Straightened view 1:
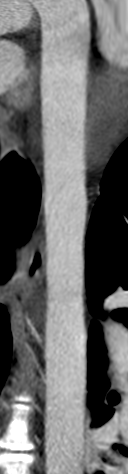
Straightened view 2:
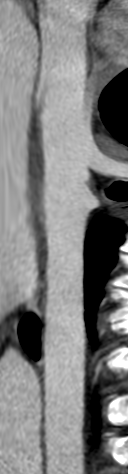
Straightened (curved planar) CT angiography reformats of the aorta in two planes at right angles.
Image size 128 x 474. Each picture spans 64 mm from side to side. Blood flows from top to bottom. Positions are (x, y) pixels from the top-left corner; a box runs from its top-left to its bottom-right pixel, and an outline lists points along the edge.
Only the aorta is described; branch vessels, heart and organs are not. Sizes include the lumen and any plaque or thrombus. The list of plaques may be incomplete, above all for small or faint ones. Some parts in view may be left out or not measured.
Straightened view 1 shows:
Aorta from the ascending part to the descending thoracic part (31, 0)-(88, 473): normal, greatest width here about 22 mm.
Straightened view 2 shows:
Aorta from the ascending part to the descending thoracic part (37, 0)-(105, 473): unremarkable, up to about 25 mm wide on this picture.
Conclusion:
Normal aorta here.